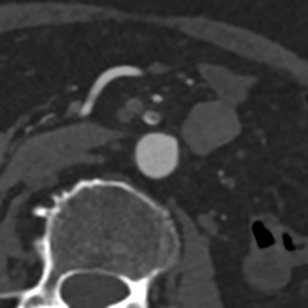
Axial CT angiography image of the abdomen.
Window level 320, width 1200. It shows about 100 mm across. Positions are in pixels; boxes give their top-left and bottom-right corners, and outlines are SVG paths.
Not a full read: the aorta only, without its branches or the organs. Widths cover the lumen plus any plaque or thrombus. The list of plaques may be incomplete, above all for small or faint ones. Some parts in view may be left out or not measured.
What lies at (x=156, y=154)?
Contrast-filled lumen of the abdominal aorta.
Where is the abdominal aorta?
x1=137 y1=134 x2=176 y2=174.
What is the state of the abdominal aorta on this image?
Not aneurysmal, dissected or narrowed.
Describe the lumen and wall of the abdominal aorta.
Contrast-filled lumen: near 440 HU.
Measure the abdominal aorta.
Measuring 14 by 13 mm.